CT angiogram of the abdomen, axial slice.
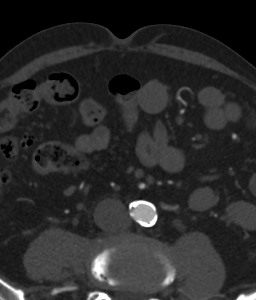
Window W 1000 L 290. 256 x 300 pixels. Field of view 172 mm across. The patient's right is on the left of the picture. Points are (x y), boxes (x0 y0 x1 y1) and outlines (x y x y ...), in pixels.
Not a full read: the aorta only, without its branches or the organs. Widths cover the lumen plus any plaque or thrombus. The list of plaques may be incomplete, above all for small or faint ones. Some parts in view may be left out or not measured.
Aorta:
Abdominal aorta (129 200 157 227): stenosis, measuring 22 by 17 mm. Patent lumen: outline (141 205 155 212 147 221 136 218 135 213 131 210), 40% of the cross-section, about 430 HU. Wall calcification: (153 222), nearly circumferential.
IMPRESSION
Stenosis of the abdominal aorta. Aortic wall calcification.